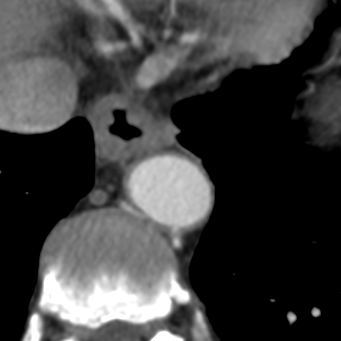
CT angiography of the chest, axial slice.
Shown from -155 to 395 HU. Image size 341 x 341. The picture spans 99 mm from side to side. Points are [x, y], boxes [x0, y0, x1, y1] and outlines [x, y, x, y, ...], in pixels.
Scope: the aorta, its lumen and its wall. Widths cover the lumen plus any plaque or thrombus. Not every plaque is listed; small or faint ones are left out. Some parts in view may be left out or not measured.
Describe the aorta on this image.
Descending aorta: [130, 155, 210, 226]
- finding: single lumen, without aneurysm or stenosis
- size: measuring 24 by 20 mm